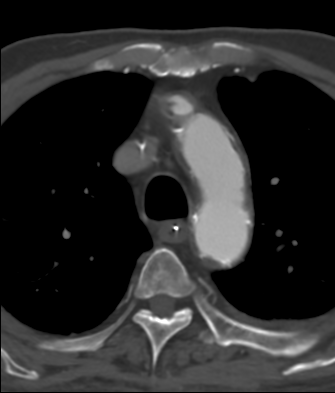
CT angiography of the upper chest, axial slice.
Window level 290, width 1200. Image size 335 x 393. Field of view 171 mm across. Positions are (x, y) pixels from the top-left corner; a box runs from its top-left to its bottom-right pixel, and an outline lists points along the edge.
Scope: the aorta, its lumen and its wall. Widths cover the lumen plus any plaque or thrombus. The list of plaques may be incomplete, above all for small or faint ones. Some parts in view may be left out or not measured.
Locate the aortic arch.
Outline (174, 96) (189, 96) (198, 110) (222, 123) (247, 164) (244, 192) (251, 204) (251, 243) (231, 266) (210, 268) (199, 262) (191, 249) (190, 220) (202, 199) (202, 190) (186, 173) (172, 135) (173, 123) (161, 113) (161, 105).
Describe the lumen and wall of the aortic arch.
Lumen: (222, 213). Non-calcified wall material: outline (168, 101) (173, 103) (171, 109) (174, 114) (189, 116) (185, 122) (174, 121) (161, 113) (161, 105); outline (191, 235) (193, 235) (199, 251) (198, 256) (200, 258) (210, 257) (219, 262) (223, 266) (221, 268) (210, 268) (197, 260) (191, 249); (248, 205). Wall calcification: (195, 217).
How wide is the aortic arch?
Cut lengthwise, about 30 mm wide.
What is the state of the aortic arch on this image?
Not aneurysmal, dissected or narrowed.